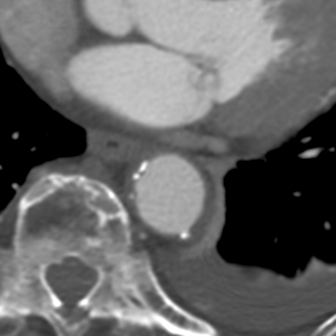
Transverse CT angiogram image through the chest.
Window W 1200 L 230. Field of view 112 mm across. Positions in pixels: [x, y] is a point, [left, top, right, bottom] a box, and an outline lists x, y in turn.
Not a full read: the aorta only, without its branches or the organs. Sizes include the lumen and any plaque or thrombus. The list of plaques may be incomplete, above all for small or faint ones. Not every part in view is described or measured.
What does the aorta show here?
Descending thoracic aorta [126, 150, 216, 239]: not aneurysmal, dissected or narrowed, about 30 mm across. Patent lumen: outline [159, 154, 178, 154, 196, 168, 204, 182, 200, 214, 191, 225, 175, 233, 161, 233, 146, 223, 137, 209, 139, 197, 135, 185, 145, 174, 153, 172, 153, 159], near 420 HU. Non-calcified wall material: [132, 207], on the right side; outline [186, 154, 206, 166, 216, 190, 210, 216, 195, 231, 191, 226, 203, 210, 205, 182, 197, 168, 185, 159], on the left side. Wall calcification: [143, 167], along the right anterior wall; [183, 235], on the posterior side.